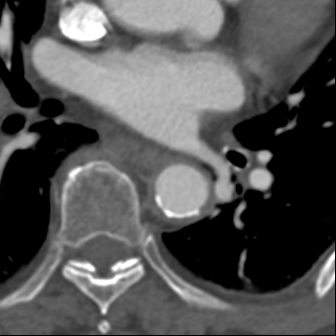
Transverse CT angiography image through the chest.
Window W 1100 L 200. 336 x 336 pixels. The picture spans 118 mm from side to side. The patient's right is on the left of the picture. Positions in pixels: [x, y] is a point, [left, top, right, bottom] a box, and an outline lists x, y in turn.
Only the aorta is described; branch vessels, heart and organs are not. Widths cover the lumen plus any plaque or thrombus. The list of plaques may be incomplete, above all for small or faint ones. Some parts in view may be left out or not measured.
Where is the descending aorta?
[153, 165, 207, 219].
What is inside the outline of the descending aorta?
Contrast-filled lumen: about 410 HU. Wall calcification: [169, 213], on the posterior side.
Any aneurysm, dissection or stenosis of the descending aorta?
Single lumen, without aneurysm or stenosis.
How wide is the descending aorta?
20 x 19 mm.